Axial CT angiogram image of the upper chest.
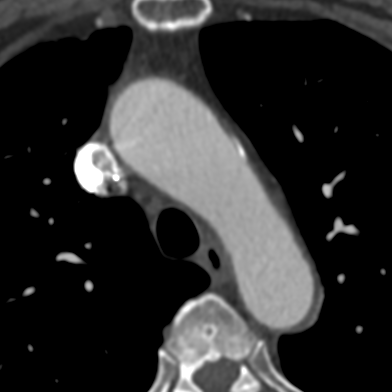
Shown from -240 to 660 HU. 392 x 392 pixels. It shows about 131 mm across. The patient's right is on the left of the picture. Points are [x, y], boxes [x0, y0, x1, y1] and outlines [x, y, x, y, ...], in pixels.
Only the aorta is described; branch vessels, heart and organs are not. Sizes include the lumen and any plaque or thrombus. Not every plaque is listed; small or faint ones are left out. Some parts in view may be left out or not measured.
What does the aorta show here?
[{"segment": "aortic arch", "location": "outline [146, 78, 168, 80, 190, 92, 211, 111, 223, 131, 241, 145, 251, 171, 317, 279, 315, 312, 297, 328, 270, 328, 260, 322, 246, 308, 232, 259, 216, 229, 186, 203, 132, 169, 113, 148, 109, 134, 113, 103, 130, 84]", "finding": "no aneurysm, dissection or stenosis", "size": "cut lengthwise, about 32 mm wide"}]